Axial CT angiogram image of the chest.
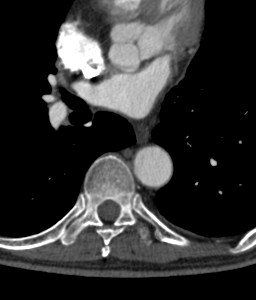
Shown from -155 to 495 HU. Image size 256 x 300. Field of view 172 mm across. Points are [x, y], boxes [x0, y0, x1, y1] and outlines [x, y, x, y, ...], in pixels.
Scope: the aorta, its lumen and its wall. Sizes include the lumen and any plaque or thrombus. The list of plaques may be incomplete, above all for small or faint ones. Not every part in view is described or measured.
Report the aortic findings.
Descending thoracic aorta [132, 144, 171, 185]: not aneurysmal, dissected or narrowed, measuring 29 by 25 mm. Lumen: near 300 HU.